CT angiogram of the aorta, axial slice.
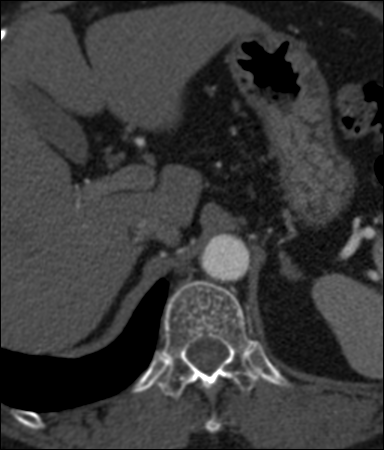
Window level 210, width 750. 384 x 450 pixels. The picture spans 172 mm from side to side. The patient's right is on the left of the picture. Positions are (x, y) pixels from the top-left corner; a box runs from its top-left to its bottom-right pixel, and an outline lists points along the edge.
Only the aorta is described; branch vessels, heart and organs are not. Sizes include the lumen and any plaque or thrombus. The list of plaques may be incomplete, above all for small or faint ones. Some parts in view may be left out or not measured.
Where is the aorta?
(203, 236)-(248, 278).
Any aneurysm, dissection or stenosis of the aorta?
No aneurysm, dissection or stenosis.
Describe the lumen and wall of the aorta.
Contrast-filled lumen: about 300 HU.
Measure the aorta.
Diameter about 20 mm.